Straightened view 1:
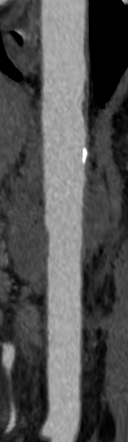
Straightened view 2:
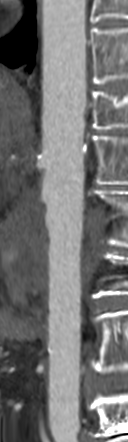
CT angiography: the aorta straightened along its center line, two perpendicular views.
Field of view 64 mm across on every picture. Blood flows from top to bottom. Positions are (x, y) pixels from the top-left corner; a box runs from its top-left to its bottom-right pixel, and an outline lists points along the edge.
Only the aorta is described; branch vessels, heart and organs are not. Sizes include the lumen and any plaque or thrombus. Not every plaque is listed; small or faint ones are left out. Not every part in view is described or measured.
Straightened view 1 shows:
Aorta from the descending thoracic part to the abdominal part: outline (42, 0) (87, 0) (88, 56) (84, 62) (84, 77) (89, 82) (85, 91) (88, 95) (87, 121) (83, 123) (87, 161) (83, 165) (80, 207) (78, 419) (72, 441) (52, 441) (42, 431) (50, 414) (50, 233) (45, 224)
- finding: single lumen, without aneurysm or stenosis
- size: up to about 22 mm wide on this picture
- non-calcified plaque or thrombus: (84, 106); (85, 51)
- wall calcification: (84, 153)
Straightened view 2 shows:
Aorta from the descending thoracic part to the abdominal part: outline (39, 0) (84, 0) (83, 110) (87, 115) (83, 122) (83, 136) (87, 148) (82, 154) (76, 441) (56, 441) (50, 420) (50, 389) (46, 388) (44, 379) (50, 374) (50, 240) (47, 206) (42, 197) (45, 171) (39, 167) (37, 158) (44, 147) (44, 13) (43, 1)
- finding: single lumen, without aneurysm or stenosis
- size: greatest width here about 21 mm
- wall calcification: (39, 157); (84, 148)
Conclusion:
No aneurysm, dissection or stenosis here. Atherosclerosis, with calcified and non-calcified wall material.